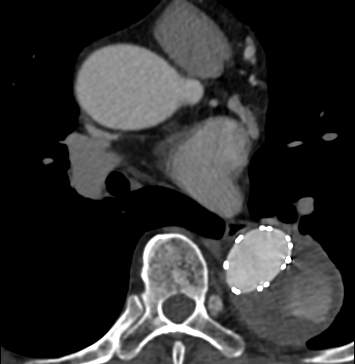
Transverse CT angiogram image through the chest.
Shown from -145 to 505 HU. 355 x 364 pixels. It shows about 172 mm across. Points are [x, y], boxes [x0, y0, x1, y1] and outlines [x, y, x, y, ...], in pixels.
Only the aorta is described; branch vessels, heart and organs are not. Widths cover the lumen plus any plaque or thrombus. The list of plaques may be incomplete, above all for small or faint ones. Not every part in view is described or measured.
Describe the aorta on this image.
Ascending aorta: outline [118, 44, 145, 49, 161, 58, 182, 78, 199, 80, 203, 84, 200, 97, 195, 102, 179, 104, 162, 120, 145, 127, 114, 128, 101, 124, 80, 104, 76, 85, 83, 64, 92, 54, 104, 47]
- finding: slightly wide (borderline), with no dissection or stenosis
- size: about 39 mm wide, cut at a slant
- lumen: near 220 HU
Descending thoracic aorta: outline [272, 226, 290, 227, 313, 241, 326, 254, 340, 277, 341, 301, 334, 318, 322, 330, 305, 339, 277, 341, 260, 334, 238, 313, 231, 297, 231, 288, 226, 280, 229, 252, 241, 237, 251, 230]
- finding: aneurysm with dissection
- size: 60 x 51 mm
- true lumen: [256, 258], on the right anterior side, about 310 HU
- false lumen: outline [320, 304, 324, 307, 313, 316, 293, 313, 295, 309, 308, 309], on the left posterior side, about 160 HU
- non-calcified wall material: [307, 278], on the left side, about 60 HU
A stent is in place; its struts show as bright spots around the lumen.
The ascending aorta is spared here and on the rest of the scan: Stanford type B.